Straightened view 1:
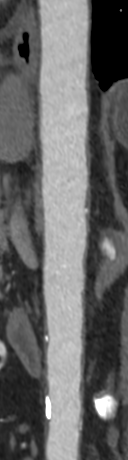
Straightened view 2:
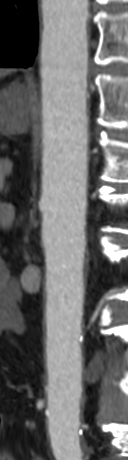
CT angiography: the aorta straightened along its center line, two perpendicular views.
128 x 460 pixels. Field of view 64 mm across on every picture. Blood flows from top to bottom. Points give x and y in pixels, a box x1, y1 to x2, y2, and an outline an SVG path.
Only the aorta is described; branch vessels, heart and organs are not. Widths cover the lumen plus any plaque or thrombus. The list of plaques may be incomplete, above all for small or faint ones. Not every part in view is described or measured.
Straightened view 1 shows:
Aorta from the descending thoracic part to the abdominal part x1=39 y1=0 x2=92 y2=459: single lumen, without aneurysm or stenosis, up to about 24 mm wide on this picture. Non-calcified wall material: (x=86, y=89); (x=87, y=71); (x=88, y=9). Calcified plaque: (x=48, y=411).
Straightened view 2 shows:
Aorta from the descending thoracic part to the abdominal part x1=36 y1=0 x2=93 y2=459: not aneurysmal, dissected or narrowed, greatest width here about 26 mm. Non-calcified wall material: (x=40, y=92); (x=88, y=21). Calcified plaque: (x=80, y=432); (x=81, y=338).
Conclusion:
No aneurysm, dissection or stenosis here. Atherosclerosis, with calcified and non-calcified wall material.